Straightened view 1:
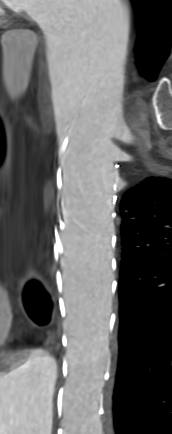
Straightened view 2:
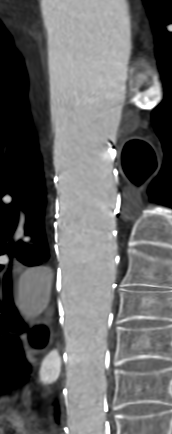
Straightened (curved planar) CT angiography reformats of the aorta in two planes at right angles.
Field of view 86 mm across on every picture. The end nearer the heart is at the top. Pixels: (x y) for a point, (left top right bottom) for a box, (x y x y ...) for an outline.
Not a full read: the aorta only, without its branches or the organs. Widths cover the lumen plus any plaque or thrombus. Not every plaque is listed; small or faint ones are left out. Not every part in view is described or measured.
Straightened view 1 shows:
Aorta from the ascending part to the descending thoracic part: outline (51 0 120 0 127 15 123 130 110 139 119 188 111 217 108 326 115 343 108 345 105 370 113 375 113 433 61 429 68 371 59 282 59 231 65 226 60 141 47 40 28 14)
- finding: mild dilatation in the ascending part
- size: up to about 40 mm wide on this picture
- non-calcified wall material: outline (110 374 113 376 109 386 111 388 109 394 111 420 109 423 112 425 113 433 102 433 100 419 103 414 101 411 104 409 102 388); (112 338)
Bright stent struts ring the lumen.
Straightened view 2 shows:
Aorta from the ascending part to the descending thoracic part: (41 0 130 433)
- finding: mildly dilated in the ascending part
- size: greatest width here about 40 mm
- non-calcified wall material: (109 383); (109 414)
A stent is in place; its struts show as bright spots around the lumen.
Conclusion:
Mild dilatation of the proximal ascending aorta. Atherosclerosis, with non-calcified plaque or thrombus.